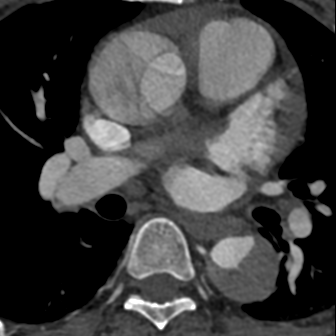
Transverse CT angiography image through the chest.
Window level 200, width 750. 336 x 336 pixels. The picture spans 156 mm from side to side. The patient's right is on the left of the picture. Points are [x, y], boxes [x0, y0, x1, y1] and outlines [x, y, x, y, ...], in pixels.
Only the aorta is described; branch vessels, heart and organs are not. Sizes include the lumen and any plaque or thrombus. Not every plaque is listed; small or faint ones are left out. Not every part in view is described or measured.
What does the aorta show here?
Descending thoracic aorta [206, 232, 276, 298]: dissection, measuring 33 by 30 mm. True lumen: outline [229, 237, 251, 237, 253, 244, 237, 266, 222, 267, 212, 259, 210, 253, 219, 241], on the right anterior side, near 330 HU. False lumen: [254, 273], along the left posterior wall, near 80 HU.